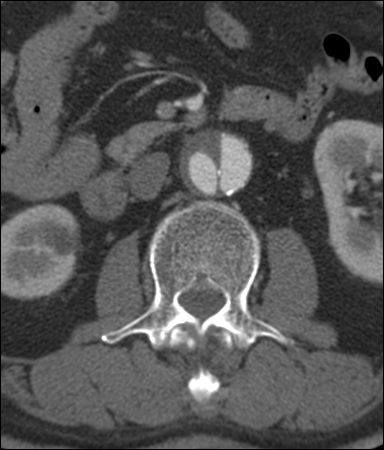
CT angiogram of the abdomen, axial slice.
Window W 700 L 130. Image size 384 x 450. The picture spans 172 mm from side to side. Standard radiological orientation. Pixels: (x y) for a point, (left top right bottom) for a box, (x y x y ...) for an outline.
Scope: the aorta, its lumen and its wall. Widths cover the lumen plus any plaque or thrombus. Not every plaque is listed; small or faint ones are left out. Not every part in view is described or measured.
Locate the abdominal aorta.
(180 134 251 194).
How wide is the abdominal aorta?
32 x 27 mm.
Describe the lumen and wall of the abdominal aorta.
True lumen: (235 164), on the left side, near 270 HU. False lumen: outline (196 152 206 155 215 165 216 185 213 194 207 194 199 189 191 178 189 159), on the right posterior side, near 260 HU. Non-calcified wall material: outline (204 134 221 135 219 165 216 165 210 156 197 150 188 159 188 173 192 181 192 185 189 185 180 170 180 158 185 147 194 138), along the right anterior wall. Wall calcification: (229 192), along the left posterior wall.
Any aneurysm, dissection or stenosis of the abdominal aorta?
Dissected, with a true and a false lumen.